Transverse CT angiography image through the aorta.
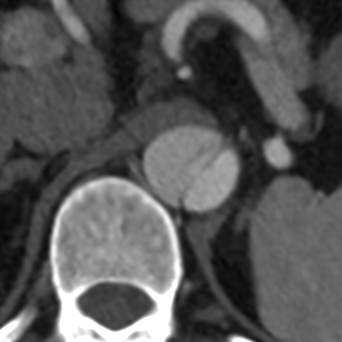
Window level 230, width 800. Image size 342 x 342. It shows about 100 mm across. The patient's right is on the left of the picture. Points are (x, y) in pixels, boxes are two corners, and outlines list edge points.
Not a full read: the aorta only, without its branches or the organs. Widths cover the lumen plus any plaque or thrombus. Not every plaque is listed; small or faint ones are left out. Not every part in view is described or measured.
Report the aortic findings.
Aorta: (145, 129)-(236, 209)
- finding: dissection, with two lumens
- size: 27 x 24 mm
- true lumen: outline (205, 148) (229, 150) (236, 157) (236, 180) (217, 206) (187, 209) (179, 178), along the left posterior wall, about 320 HU
- false lumen: outline (175, 129) (205, 129) (220, 141) (216, 147) (198, 149) (197, 155) (187, 162) (185, 172) (178, 178) (181, 194) (174, 205) (166, 202) (149, 182) (145, 152) (161, 134), along the right anterior wall, about 260 HU